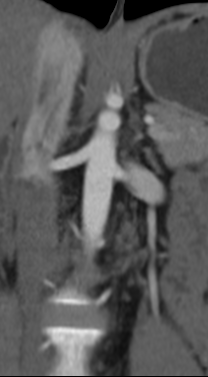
CT angiogram of the abdomen, coronal view.
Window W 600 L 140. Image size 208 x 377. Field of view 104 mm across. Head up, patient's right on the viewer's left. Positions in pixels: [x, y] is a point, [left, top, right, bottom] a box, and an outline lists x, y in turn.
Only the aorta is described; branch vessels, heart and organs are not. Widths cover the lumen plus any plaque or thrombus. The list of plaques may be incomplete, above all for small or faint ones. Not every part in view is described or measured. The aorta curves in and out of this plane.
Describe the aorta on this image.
Abdominal aorta outline [104, 112, 113, 112, 118, 118, 118, 124, 113, 131, 113, 157, 119, 171, 118, 175, 110, 180, 108, 205, 100, 234, 96, 239, 90, 239, 85, 230, 83, 214, 88, 162, 80, 153, 95, 137, 100, 127, 99, 118]: unremarkable, up to about 14 mm wide on this picture.